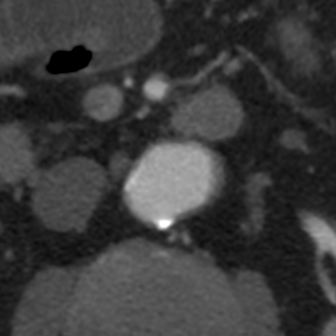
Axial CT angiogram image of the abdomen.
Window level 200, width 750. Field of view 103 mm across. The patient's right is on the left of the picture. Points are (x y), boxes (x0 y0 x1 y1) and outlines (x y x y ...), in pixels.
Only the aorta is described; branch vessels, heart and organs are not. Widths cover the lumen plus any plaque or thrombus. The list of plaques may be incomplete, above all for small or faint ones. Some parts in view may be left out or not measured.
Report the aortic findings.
Abdominal aorta: (128 145 210 229)
- finding: not aneurysmal, dissected or narrowed
- size: short axis about 22 mm (oblique cut)
- wall calcification: (164 223), along the posterior wall